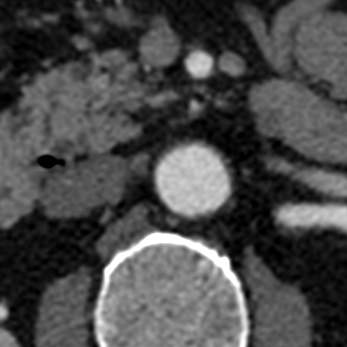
CT angiogram of the abdomen, axial slice.
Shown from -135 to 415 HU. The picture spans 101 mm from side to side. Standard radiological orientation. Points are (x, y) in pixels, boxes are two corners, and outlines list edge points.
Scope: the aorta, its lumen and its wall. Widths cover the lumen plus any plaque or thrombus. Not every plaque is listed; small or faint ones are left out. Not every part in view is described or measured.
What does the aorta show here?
[{"segment": "abdominal aorta", "location": "(157, 148)-(228, 212)", "finding": "not aneurysmal, dissected or narrowed", "size": "21 x 19 mm", "lumen": "near 280 HU"}]